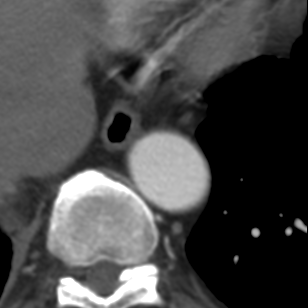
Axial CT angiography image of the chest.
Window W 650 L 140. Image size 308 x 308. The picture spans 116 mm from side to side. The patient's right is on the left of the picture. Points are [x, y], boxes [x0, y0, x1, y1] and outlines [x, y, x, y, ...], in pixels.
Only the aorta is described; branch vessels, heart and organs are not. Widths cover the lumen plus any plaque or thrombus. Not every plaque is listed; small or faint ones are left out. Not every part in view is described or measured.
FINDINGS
Descending aorta outline [154, 135, 175, 136, 186, 142, 200, 158, 204, 169, 204, 187, 185, 206, 161, 205, 138, 189, 132, 153, 141, 140]: not aneurysmal, dissected or narrowed, about 25 mm wide, cut at a slant. Patent lumen: near 280 HU.
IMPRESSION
No aneurysm, dissection or stenosis here.